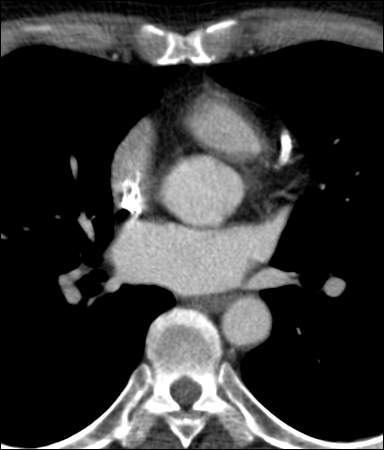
Axial CT angiography image of the chest.
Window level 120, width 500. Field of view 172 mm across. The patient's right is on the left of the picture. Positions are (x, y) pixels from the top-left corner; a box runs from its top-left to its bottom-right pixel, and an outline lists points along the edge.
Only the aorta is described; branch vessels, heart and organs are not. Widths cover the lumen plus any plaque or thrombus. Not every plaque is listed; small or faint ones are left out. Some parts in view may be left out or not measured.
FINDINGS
Proximal ascending aorta (162, 162)-(239, 225): not aneurysmal, dissected or narrowed, short axis about 28 mm (oblique cut).
Descending thoracic aorta (224, 299)-(269, 344): not aneurysmal, dissected or narrowed, measuring 21 by 20 mm.
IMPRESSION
No aneurysm, dissection or stenosis here.